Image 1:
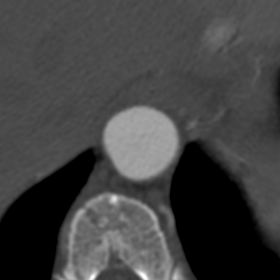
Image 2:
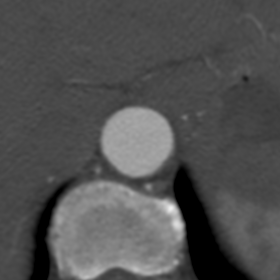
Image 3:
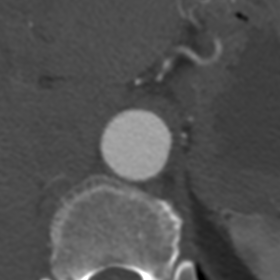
CT angiogram of the aorta, axial stack going downward.
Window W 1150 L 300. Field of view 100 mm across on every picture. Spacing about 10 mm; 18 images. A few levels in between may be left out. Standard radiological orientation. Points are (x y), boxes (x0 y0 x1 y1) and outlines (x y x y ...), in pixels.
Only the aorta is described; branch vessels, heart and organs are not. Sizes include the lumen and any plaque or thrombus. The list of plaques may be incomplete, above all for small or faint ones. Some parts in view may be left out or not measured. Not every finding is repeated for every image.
Image 1. Aorta outline (130 109 155 111 174 128 176 145 172 156 149 176 129 176 123 172 105 141 105 128 120 113): no aneurysm, dissection or stenosis, measuring 25 by 24 mm.
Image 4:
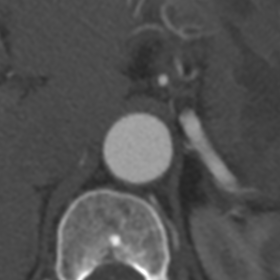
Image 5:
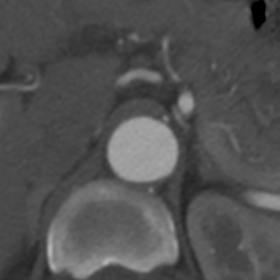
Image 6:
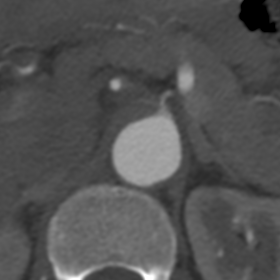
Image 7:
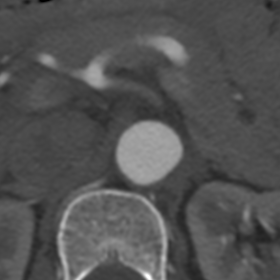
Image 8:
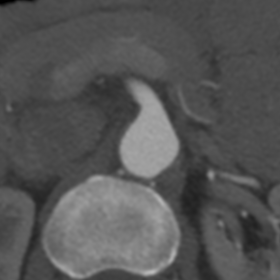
Image 7. Abdominal aorta outline (139 124 158 124 166 128 176 136 179 145 179 155 170 168 149 181 135 181 118 162 122 138): not aneurysmal, dissected or narrowed, diameter about 21 mm.
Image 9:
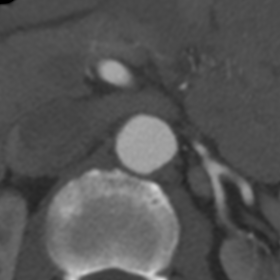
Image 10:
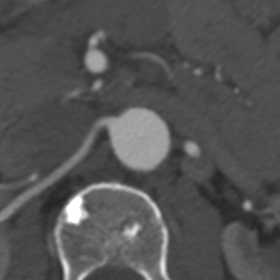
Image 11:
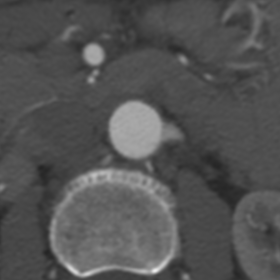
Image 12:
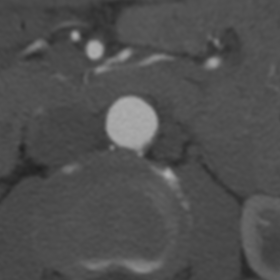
Image 11. Abdominal aorta outline (127 103 147 105 161 117 161 143 147 155 128 155 120 151 111 136 111 119): not aneurysmal, dissected or narrowed, diameter about 19 mm.
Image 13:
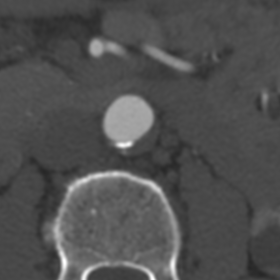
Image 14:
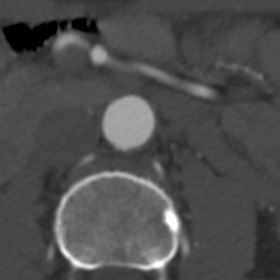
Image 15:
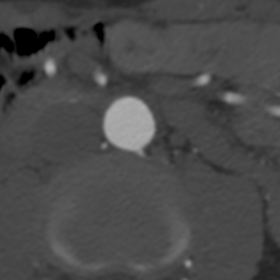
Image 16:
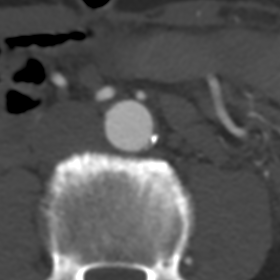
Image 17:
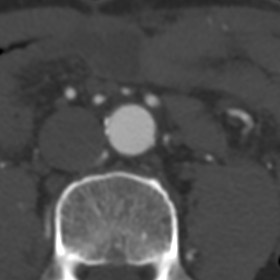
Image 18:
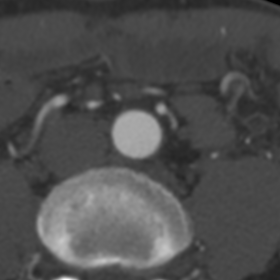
Image 15. Abdominal aorta outline (124 98 142 102 153 119 153 132 138 149 115 144 103 126 107 109): no aneurysm, dissection or stenosis, measuring 18 by 18 mm.
IMPRESSION
No aneurysm, dissection or stenosis on these images. Aortic wall calcification.